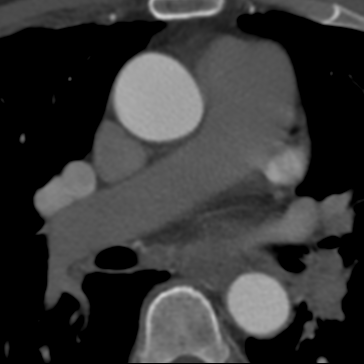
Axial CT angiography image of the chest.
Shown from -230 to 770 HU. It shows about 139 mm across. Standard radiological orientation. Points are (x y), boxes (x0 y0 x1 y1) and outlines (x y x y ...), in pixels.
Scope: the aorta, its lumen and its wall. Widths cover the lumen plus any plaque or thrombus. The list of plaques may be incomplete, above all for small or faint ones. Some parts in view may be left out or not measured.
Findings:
Ascending aorta outline (142 54 160 54 174 59 185 68 199 89 203 112 197 125 181 137 143 139 130 132 118 118 114 109 116 82 121 70): single lumen, without aneurysm or stenosis, about 34 mm across.
Descending aorta outline (246 273 262 273 274 278 287 295 287 319 271 333 247 331 228 310 228 291 232 283): not aneurysmal, dissected or narrowed, measuring 25 by 22 mm.
Impression:
No aneurysm, dissection or stenosis here.